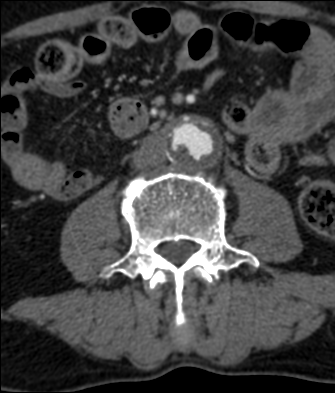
CT angiogram of the abdomen, axial slice.
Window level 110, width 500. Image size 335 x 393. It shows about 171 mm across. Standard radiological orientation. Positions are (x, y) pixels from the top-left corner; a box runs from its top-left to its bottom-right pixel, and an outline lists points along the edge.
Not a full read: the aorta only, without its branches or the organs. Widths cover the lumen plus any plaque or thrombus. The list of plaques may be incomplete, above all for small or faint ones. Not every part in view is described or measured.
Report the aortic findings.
Abdominal aorta: (165, 121)-(218, 165)
- finding: thickened wall, lumen only mildly narrowed
- size: measuring 29 by 23 mm
- contrast-filled lumen: outline (184, 123) (191, 123) (210, 136) (211, 151) (208, 154) (200, 155) (198, 159) (195, 159) (182, 143) (173, 149) (173, 130), taking 45% of the vessel's area
- non-calcified wall material: (170, 136), on the right anterior side; (182, 156), on the right posterior side